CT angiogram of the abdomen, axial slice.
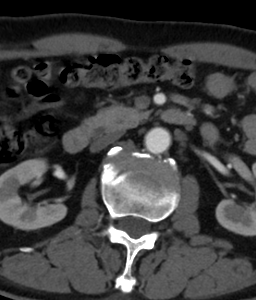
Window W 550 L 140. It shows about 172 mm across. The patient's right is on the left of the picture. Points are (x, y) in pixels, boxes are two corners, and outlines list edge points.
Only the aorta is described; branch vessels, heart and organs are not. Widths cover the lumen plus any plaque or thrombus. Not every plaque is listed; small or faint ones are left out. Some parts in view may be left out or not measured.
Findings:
Abdominal aorta (145, 128)-(169, 153): no aneurysm, dissection or stenosis, measuring 18 by 16 mm.
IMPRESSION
No aneurysm, dissection or stenosis here.